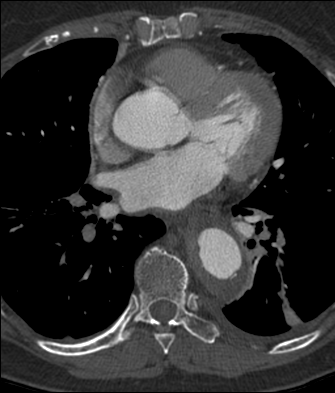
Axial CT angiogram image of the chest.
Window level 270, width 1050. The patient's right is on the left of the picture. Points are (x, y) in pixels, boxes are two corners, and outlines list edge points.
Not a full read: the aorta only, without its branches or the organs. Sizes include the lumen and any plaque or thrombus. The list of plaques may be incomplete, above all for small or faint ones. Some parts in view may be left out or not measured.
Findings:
Descending aorta outline (210, 225) (219, 225) (231, 231) (239, 241) (244, 254) (247, 275) (239, 290) (230, 295) (217, 296) (206, 291) (198, 281) (195, 267) (189, 255) (190, 242) (195, 233): non-enhancing thickening of the wall. Patent lumen: (219, 253), on the anterior side, taking 50% of the vessel's area, about 440 HU. Wall thickening: (220, 286), around most of the circumference, near 50 HU.
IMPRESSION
Non-enhancing wall thickening of the descending aorta.